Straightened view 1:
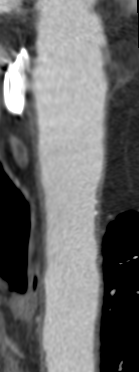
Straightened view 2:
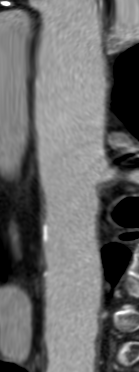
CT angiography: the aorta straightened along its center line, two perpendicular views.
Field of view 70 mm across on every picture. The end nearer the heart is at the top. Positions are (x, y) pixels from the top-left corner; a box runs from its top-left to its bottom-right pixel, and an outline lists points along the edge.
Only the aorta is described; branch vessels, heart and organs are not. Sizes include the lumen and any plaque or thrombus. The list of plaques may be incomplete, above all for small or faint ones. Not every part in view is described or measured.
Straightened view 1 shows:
Aorta from the ascending part to the descending thoracic part outline (38, 0) (96, 0) (93, 12) (100, 19) (105, 41) (101, 50) (107, 83) (103, 167) (93, 220) (96, 256) (102, 260) (98, 371) (41, 371) (41, 343) (34, 329) (39, 275) (45, 275) (37, 245) (38, 219) (40, 245) (44, 254) (47, 250) (32, 88) (38, 55): wider than usual in the descending part. Non-calcified plaque or thrombus: outline (40, 275) (44, 277) (45, 312) (39, 338) (34, 328) (38, 306) (36, 292); (44, 368); outline (99, 301) (102, 302) (100, 314) (103, 317) (98, 332) (100, 343) (96, 345) (98, 371) (94, 371) (94, 333).
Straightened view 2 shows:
Aorta from the ascending part to the descending thoracic part outline (29, 0) (102, 3) (101, 52) (107, 85) (102, 147) (107, 167) (96, 187) (95, 239) (100, 268) (105, 272) (100, 283) (97, 371) (40, 371) (40, 283) (45, 264) (40, 250) (43, 187) (34, 110) (43, 20): mildly dilated in the descending part. Non-calcified plaque or thrombus: (42, 327); (44, 359). Wall calcification: (45, 236).
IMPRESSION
Mild dilatation of the descending aorta. Atherosclerosis, with calcified and non-calcified wall material.